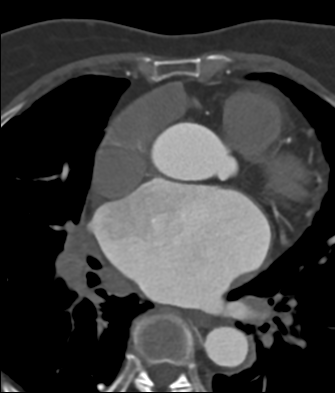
CT angiogram of the chest, axial slice.
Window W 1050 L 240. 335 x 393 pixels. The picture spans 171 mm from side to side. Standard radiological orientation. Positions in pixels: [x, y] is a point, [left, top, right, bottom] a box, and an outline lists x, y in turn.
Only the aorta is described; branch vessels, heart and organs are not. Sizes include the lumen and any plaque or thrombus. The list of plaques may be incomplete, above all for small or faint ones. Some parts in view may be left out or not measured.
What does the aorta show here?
Descending aorta [206, 328, 251, 368]: single lumen, without aneurysm or stenosis, 24 x 20 mm.